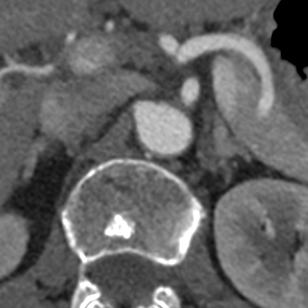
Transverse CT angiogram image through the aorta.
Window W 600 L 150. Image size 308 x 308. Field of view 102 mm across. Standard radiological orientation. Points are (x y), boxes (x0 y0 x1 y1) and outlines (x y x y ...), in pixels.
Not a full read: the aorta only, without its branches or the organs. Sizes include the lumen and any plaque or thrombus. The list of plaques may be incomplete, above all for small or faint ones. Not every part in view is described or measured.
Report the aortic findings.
[{"segment": "aorta", "location": "(135 101 192 157)", "finding": "not aneurysmal, dissected or narrowed", "size": "measuring 21 by 18 mm"}]